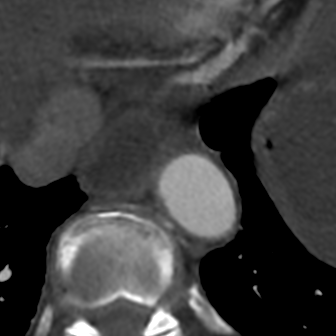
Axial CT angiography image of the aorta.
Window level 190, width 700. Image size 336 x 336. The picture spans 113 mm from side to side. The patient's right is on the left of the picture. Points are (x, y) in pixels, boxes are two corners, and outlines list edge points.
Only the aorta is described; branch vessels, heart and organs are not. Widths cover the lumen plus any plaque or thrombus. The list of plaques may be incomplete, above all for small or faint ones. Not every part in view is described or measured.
Findings:
Aorta (159, 154)-(234, 235): single lumen, without aneurysm or stenosis, short axis about 22 mm (oblique cut). Lumen: near 280 HU.
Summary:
No aneurysm, dissection or stenosis here.